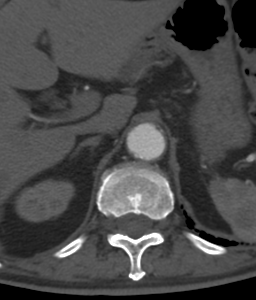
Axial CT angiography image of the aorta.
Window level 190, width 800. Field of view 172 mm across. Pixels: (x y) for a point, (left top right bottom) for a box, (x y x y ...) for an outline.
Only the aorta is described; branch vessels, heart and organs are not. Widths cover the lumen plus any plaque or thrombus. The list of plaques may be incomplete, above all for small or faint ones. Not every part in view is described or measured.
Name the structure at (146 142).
Contrast-filled lumen of the aorta.
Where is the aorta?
Outline (142 124 157 126 164 133 166 138 164 153 157 160 152 162 137 160 130 153 128 148 128 137 130 133 137 126).
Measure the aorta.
26 x 26 mm.
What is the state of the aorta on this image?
Mildly dilated; no dissection or stenosis.
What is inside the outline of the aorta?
Contrast-filled lumen: outline (144 124 153 127 162 137 163 143 161 152 148 159 139 156 138 153 131 150 128 144 128 137 131 135 130 134 139 125), near 310 HU. Non-calcified plaque or thrombus: (141 159), along the posterior wall.